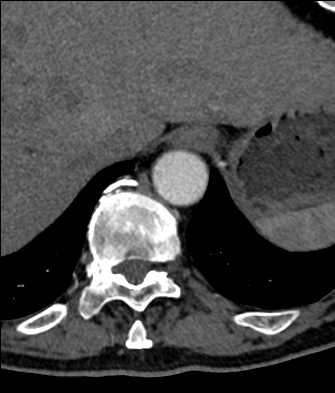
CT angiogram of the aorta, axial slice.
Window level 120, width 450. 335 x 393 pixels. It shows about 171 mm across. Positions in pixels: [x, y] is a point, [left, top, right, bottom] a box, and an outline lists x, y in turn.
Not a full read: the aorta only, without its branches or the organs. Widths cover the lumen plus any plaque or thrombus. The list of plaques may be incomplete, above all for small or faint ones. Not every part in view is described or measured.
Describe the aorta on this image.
[{"segment": "aorta", "location": "outline [172, 152, 189, 153, 201, 161, 205, 168, 205, 186, 202, 193, 192, 202, 173, 203, 157, 190, 156, 165, 165, 155]", "finding": "single lumen, without aneurysm or stenosis", "size": "measuring 28 by 26 mm"}]